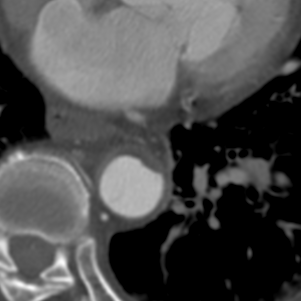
Transverse CT angiogram image through the chest.
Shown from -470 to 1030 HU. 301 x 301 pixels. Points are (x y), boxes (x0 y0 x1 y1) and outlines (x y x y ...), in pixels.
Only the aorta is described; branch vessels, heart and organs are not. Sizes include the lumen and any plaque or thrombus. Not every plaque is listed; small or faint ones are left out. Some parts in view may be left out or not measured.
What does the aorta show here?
Descending thoracic aorta (100 148 161 216): non-enhancing wall thickening beside the lumen. Contrast-filled lumen: about 580 HU. Wall thickening: (148 161), on the anterior side.